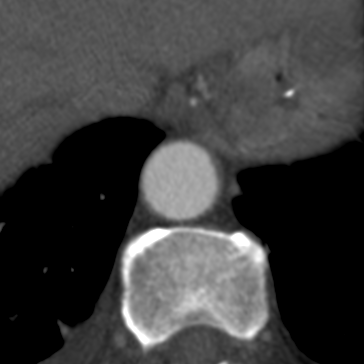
Transverse CT angiogram image through the aorta.
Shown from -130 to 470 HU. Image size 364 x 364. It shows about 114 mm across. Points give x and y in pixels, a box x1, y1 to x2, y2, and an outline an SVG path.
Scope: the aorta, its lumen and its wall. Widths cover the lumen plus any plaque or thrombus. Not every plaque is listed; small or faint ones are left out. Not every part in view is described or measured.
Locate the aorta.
x1=143 y1=143 x2=216 y2=218.
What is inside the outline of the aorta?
Lumen: near 260 HU.
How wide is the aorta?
About 24 mm across.
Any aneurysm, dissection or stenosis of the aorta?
Not aneurysmal, dissected or narrowed.